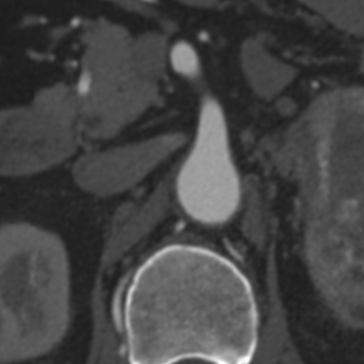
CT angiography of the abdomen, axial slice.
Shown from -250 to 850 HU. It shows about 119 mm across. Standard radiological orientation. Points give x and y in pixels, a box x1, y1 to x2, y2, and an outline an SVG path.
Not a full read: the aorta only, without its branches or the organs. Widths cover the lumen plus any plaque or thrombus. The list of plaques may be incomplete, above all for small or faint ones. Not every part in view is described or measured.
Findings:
Abdominal aorta x1=177 y1=148 x2=240 y2=223: single lumen, without aneurysm or stenosis, about 23 mm across.
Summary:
No aneurysm, dissection or stenosis here.